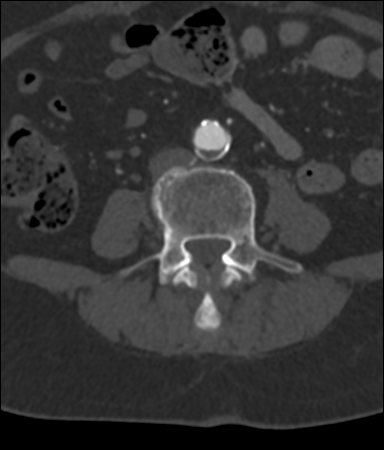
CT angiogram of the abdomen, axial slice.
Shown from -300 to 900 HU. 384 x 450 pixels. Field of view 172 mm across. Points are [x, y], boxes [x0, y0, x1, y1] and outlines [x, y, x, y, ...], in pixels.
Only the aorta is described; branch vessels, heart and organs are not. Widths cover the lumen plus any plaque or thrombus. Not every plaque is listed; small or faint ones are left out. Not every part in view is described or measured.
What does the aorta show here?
Abdominal aorta: [195, 119, 230, 159]
- finding: not aneurysmal, dissected or narrowed
- size: measuring 19 by 16 mm
- calcified plaque: [204, 123], along the right anterior wall; [216, 124], on the anterior side